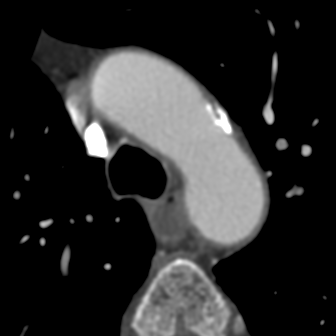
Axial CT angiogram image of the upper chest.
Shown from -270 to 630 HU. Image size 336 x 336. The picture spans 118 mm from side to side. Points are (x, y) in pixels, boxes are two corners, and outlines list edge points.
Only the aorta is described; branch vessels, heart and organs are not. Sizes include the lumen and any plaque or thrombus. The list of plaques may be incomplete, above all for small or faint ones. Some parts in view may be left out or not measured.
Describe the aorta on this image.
[{"segment": "aortic arch", "location": "outline (121, 52) (148, 54) (173, 65) (227, 114) (232, 138) (255, 168) (263, 188) (261, 216) (247, 236) (232, 243) (203, 236) (189, 220) (182, 170) (94, 106) (92, 77) (104, 59)", "finding": "single lumen, without aneurysm or stenosis", "size": "seen along its length, about 28 mm in width", "calcified plaque": "(227, 127)"}]